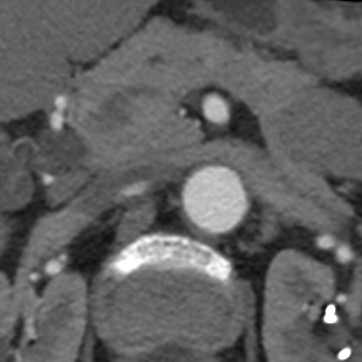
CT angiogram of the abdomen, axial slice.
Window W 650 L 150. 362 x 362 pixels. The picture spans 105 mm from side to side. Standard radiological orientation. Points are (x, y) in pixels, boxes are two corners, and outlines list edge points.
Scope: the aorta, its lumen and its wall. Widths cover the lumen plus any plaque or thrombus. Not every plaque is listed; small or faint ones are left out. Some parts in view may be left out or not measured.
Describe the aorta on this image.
Abdominal aorta (182, 166)-(246, 234): single lumen, without aneurysm or stenosis, 21 x 19 mm. Lumen: about 310 HU.